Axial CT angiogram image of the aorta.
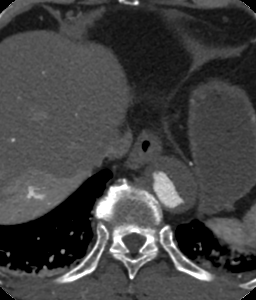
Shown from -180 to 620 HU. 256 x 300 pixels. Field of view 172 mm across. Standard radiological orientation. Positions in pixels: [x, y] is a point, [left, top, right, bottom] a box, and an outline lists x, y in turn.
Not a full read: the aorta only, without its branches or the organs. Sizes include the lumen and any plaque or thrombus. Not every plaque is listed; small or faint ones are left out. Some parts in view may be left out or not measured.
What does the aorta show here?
[{"segment": "aorta", "location": "outline [162, 155, 170, 155, 177, 158, 197, 182, 197, 199, 195, 203, 185, 211, 172, 212, 165, 209, 160, 204, 156, 193, 148, 181, 147, 170, 150, 163, 155, 158]", "finding": "non-enhancing thickening of the wall that narrows the lumen", "size": "about 30 mm wide, cut at a slant", "lumen": "outline [158, 172, 164, 173, 172, 182, 182, 202, 173, 207, 169, 207, 161, 202, 153, 188, 155, 180, 153, 174, 157, 174], on the right posterior side, taking 30% of the vessel's area, about 420 HU", "wall thickening": "[184, 183], nearly circumferential, about 60 HU"}]